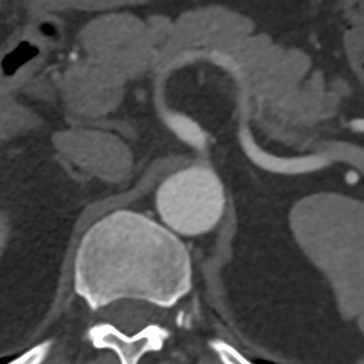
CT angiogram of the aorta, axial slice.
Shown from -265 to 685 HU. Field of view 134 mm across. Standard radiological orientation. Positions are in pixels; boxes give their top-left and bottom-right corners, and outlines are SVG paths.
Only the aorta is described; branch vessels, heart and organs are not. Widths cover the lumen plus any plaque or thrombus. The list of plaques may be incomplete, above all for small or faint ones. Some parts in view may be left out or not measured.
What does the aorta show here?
Aorta: x1=158 y1=165 x2=222 y2=234
- finding: unremarkable
- size: diameter about 25 mm
- lumen: about 350 HU